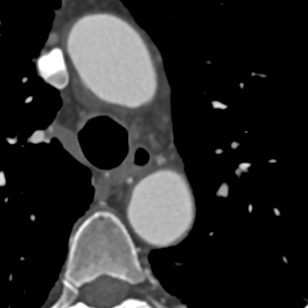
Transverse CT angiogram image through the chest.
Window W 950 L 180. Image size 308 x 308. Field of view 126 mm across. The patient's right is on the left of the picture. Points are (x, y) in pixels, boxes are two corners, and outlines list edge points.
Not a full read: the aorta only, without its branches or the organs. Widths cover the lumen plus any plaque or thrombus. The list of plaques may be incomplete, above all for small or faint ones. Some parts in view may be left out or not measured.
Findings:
Ascending aorta outline (90, 15) (118, 18) (141, 39) (153, 69) (154, 89) (153, 94) (138, 106) (107, 101) (92, 89) (80, 86) (80, 74) (69, 52) (69, 36) (72, 28) (82, 18): not aneurysmal, dissected or narrowed, short axis about 30 mm (oblique cut).
Descending aorta outline (159, 171) (177, 174) (191, 199) (189, 224) (167, 244) (153, 244) (139, 235) (128, 216) (134, 187) (142, 179): no aneurysm, dissection or stenosis, 30 x 26 mm.
Impression:
No aneurysm, dissection or stenosis here.